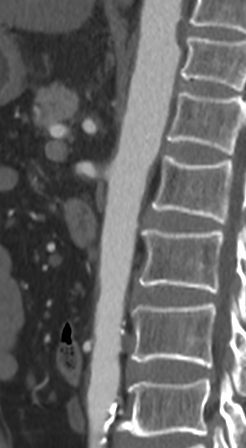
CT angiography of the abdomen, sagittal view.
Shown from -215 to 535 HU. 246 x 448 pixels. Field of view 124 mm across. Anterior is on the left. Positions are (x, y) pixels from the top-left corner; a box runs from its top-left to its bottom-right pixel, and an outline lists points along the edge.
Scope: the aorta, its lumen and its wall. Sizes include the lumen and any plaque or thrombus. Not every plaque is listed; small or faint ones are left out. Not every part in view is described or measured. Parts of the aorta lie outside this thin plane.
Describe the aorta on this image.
Aorta from the descending thoracic part to the abdominal part: outline (145, 0) (185, 0) (183, 19) (175, 23) (183, 27) (159, 146) (145, 171) (136, 213) (121, 303) (125, 331) (116, 357) (116, 411) (107, 419) (106, 428) (92, 428) (88, 394) (95, 312) (102, 287) (109, 173) (128, 112) (140, 49) (134, 42) (141, 32) (139, 16)
- finding: not aneurysmal, dissected or narrowed
- size: greatest width here about 20 mm
- non-calcified plaque or thrombus: (178, 33); (182, 3)
- wall calcification: (109, 421); (113, 409); (122, 331)